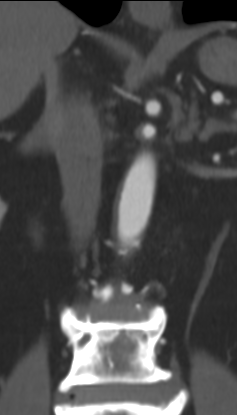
Coronal CT angiography reformat of the abdominal aorta.
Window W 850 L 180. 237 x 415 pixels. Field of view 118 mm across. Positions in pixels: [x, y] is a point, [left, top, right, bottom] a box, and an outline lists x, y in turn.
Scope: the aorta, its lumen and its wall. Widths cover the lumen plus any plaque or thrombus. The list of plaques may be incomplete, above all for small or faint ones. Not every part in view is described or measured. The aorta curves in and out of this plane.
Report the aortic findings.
Abdominal aorta: outline [140, 154, 149, 154, 154, 162, 153, 200, 147, 223, 138, 237, 139, 241, 136, 246, 131, 246, 129, 251, 119, 251, 124, 247, 116, 238, 117, 234, 112, 231, 116, 202, 123, 179]
- finding: not aneurysmal, dissected or narrowed
- size: greatest width here about 17 mm